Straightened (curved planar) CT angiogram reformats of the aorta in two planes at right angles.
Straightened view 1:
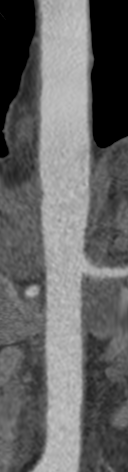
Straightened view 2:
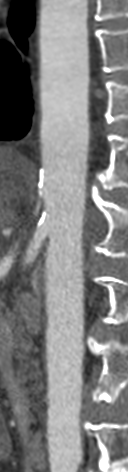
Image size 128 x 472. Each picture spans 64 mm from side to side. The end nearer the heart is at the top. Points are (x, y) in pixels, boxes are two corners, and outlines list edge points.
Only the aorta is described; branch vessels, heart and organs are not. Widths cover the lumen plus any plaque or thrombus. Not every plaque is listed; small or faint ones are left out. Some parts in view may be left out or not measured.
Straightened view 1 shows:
Aorta from the descending thoracic part to the abdominal part (34, 0)-(88, 471): not aneurysmal, dissected or narrowed, greatest width here about 24 mm.
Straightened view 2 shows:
Aorta from the descending thoracic part to the abdominal part (36, 0)-(88, 471): not aneurysmal, dissected or narrowed, up to about 24 mm wide on this picture. Calcified plaque: (40, 184); (41, 220).
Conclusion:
No aneurysm, dissection or stenosis here. Atherosclerosis, with calcified plaque.